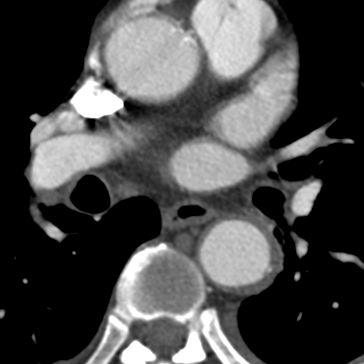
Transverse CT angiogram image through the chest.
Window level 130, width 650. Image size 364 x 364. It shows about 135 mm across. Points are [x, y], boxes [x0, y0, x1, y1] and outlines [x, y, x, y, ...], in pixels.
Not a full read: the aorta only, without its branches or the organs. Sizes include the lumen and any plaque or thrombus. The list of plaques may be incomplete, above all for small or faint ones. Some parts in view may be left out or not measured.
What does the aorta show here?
Proximal ascending aorta [107, 17, 196, 95]: not aneurysmal, dissected or narrowed, 34 x 29 mm. Lumen: near 290 HU.
Descending thoracic aorta [197, 213, 277, 294]: non-enhancing thickening of the wall, measuring 31 by 30 mm. Lumen: outline [224, 221, 246, 222, 263, 235, 268, 246, 268, 261, 258, 279, 223, 285, 206, 271, 201, 261, 203, 242], 65% of the cross-section, about 290 HU. Wall thickening: [243, 289], on the posterior side; [268, 235], along the left anterior wall.